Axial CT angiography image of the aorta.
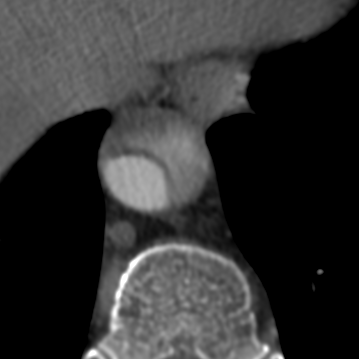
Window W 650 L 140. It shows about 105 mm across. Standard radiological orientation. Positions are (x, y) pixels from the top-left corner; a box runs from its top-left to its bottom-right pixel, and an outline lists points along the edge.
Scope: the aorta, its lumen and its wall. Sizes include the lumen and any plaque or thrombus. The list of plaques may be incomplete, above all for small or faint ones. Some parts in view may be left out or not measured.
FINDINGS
Aorta (102, 108)-(207, 211): dissected, with a true and a false lumen, about 31 mm across. True lumen: outline (121, 157) (151, 161) (161, 171) (165, 204) (137, 208) (116, 197) (104, 169) (107, 161), along the right posterior wall. False lumen: (178, 150), on the left side, about 150 HU. Non-calcified wall material: outline (140, 108) (167, 108) (179, 113) (200, 134) (205, 151) (196, 148) (193, 133) (169, 124) (160, 137) (146, 135) (129, 141) (132, 147) (151, 152) (154, 160) (144, 160) (142, 156) (102, 160) (102, 146) (111, 127), along the anterior wall; outline (159, 160) (175, 176) (177, 199) (181, 202) (167, 211) (161, 209) (166, 204) (166, 182) (156, 163), on the left posterior side.
Summary:
Dissection of the aorta.